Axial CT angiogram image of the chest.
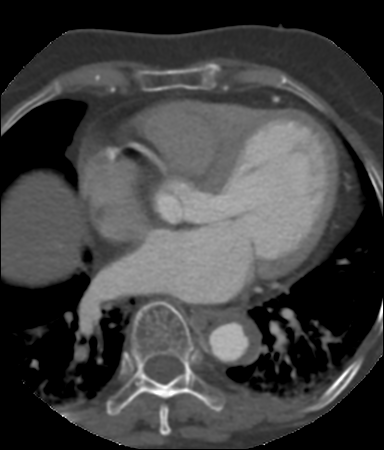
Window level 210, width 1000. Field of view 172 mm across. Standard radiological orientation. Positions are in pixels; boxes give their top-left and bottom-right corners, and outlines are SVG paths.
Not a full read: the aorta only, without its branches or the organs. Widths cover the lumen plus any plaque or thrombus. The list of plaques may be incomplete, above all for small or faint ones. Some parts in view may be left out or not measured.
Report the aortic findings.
Descending aorta x1=210 y1=317 x2=258 y2=362: not aneurysmal, dissected or narrowed, 22 x 20 mm. Patent lumen: (x=228, y=342), on the right side, near 400 HU. Non-calcified plaque or thrombus: outline M229 317L245 318L257 330V348L248 359L240 360L249 345L243 327L235 321L221 324L222 320Z, along the left wall.